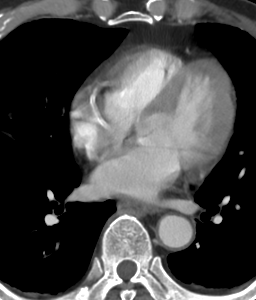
Axial CT angiography image of the chest.
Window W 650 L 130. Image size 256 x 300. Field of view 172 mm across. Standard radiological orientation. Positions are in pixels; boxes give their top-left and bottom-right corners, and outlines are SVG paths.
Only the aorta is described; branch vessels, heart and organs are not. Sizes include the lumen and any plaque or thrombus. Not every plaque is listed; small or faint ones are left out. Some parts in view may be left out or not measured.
FINDINGS
Descending thoracic aorta x1=154 y1=211 x2=194 y2=251: single lumen, without aneurysm or stenosis, 28 x 27 mm. Lumen: outline M168 216L182 218L188 223L191 233L187 242L179 246H170L160 237L159 229L161 221Z, near 260 HU. Non-calcified plaque or thrombus: (x=157, y=233), around most of the circumference, near 50 HU.
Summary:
No aneurysm, dissection or stenosis here. Atherosclerosis, with non-calcified plaque or thrombus.